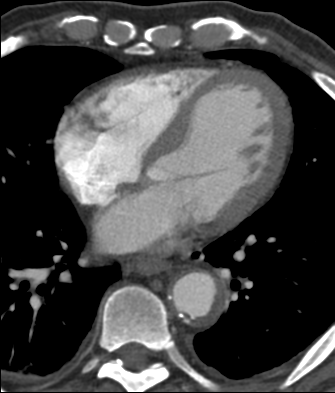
Transverse CT angiogram image through the chest.
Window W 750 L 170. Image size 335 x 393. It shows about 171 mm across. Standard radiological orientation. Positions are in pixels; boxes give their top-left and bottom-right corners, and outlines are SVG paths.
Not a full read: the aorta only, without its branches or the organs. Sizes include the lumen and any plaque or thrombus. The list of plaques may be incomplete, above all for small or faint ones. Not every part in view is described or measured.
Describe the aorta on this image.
Descending aorta: outline M192 267L210 271L218 279L223 291L222 312L212 323L207 325L194 326L184 323L176 315L168 299L173 279L181 271Z
- finding: non-enhancing thickening of the wall
- size: measuring 31 by 28 mm
- contrast-filled lumen: (x=193, y=296), taking 60% of the vessel's area, near 290 HU
- wall thickening: (x=216, y=307), on the left side
- wall calcification: (x=181, y=315), along the right posterior wall